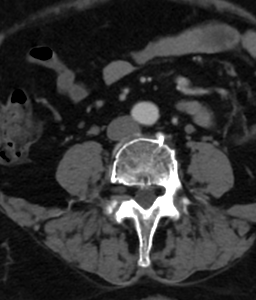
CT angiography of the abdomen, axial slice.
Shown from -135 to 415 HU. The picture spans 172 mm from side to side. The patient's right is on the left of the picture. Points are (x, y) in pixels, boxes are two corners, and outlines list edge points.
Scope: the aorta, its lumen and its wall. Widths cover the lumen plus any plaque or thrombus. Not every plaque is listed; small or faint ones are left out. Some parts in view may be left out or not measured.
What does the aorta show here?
Abdominal aorta: (131, 102)-(157, 124)
- finding: no aneurysm, dissection or stenosis
- size: 19 x 15 mm